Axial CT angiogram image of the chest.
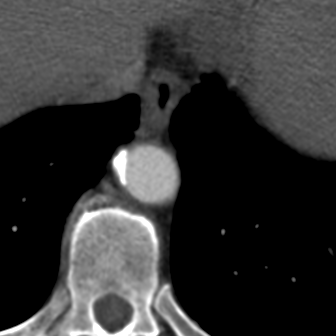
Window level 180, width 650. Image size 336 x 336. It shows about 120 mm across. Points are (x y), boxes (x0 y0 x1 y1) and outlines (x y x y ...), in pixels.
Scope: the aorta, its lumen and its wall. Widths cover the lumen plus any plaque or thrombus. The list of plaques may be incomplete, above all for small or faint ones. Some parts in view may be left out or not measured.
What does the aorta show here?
Descending thoracic aorta: (112 145 175 201)
- finding: single lumen, without aneurysm or stenosis
- size: short axis about 19 mm (oblique cut)
- lumen: (152 175), near 300 HU
- wall calcification: (120 162), on the right side